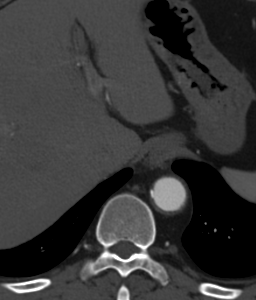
Transverse CT angiogram image through the chest.
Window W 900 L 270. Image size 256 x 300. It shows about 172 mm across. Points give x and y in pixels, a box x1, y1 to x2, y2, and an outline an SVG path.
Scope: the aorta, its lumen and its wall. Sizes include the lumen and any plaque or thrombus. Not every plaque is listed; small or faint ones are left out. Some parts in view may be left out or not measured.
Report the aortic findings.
[{"segment": "descending thoracic aorta", "location": "x1=151 y1=178 x2=185 y2=210", "finding": "no aneurysm, dissection or stenosis", "size": "measuring 23 by 22 mm"}]